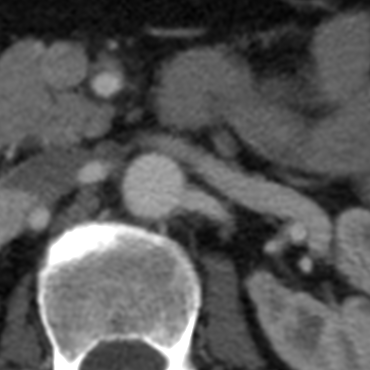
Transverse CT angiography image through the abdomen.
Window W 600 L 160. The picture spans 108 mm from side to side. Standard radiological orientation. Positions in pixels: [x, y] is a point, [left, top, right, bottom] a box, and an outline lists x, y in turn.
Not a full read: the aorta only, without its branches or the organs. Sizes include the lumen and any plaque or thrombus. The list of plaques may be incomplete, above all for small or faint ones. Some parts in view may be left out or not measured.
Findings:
Abdominal aorta [124, 157, 185, 215]: unremarkable, about 18 mm across. Patent lumen: near 230 HU.
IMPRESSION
Normal aorta here.